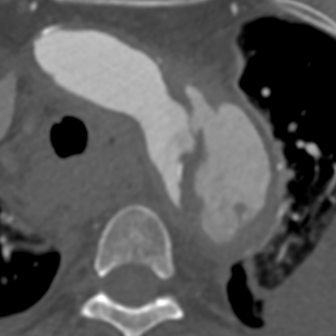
Transverse CT angiography image through the upper chest.
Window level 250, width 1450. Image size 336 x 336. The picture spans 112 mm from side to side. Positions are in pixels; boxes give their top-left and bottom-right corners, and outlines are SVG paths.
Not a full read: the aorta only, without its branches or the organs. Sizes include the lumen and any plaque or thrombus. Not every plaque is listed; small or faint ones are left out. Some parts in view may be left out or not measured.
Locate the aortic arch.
Outline M49 24L72 30L101 28L139 38L176 60L209 72L259 124L277 172V205L269 229L246 252L230 258L205 256L158 195L142 157L144 135L140 125L120 111L100 107L68 93L38 65L40 33Z.
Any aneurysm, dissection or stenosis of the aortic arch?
Partly dissected.
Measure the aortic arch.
Seen along its length, about 40 mm in width.
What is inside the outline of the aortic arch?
True lumen: (x=121, y=78). False lumen: outline M185 84L201 90L212 108L221 102L239 106L267 154L269 183L263 207L226 242L216 243L200 225L204 205L194 173L206 153L201 129L193 137V148L186 141L180 109L189 112L192 104L184 93Z, about 350 HU. Non-calcified plaque or thrombus: outline M125 36L147 42L151 52L132 47L124 41Z; outline M171 58L209 72L231 100L212 107L201 89L185 83L183 93L191 104V108L186 109L170 95L164 81V75L172 67Z; outline M197 134L203 138L205 153L193 173V191L202 204L199 225L217 245L230 241L264 207L270 171L277 172V205L269 229L246 252L230 258L205 256L172 213L180 207L182 195L180 157L194 151Z.